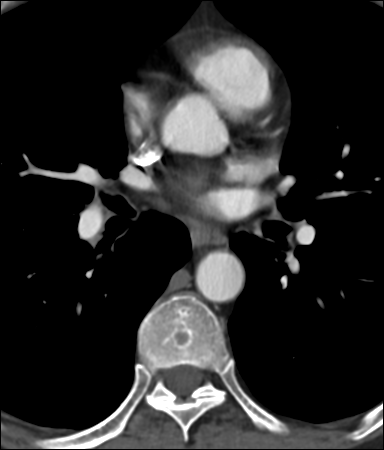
Transverse CT angiogram image through the chest.
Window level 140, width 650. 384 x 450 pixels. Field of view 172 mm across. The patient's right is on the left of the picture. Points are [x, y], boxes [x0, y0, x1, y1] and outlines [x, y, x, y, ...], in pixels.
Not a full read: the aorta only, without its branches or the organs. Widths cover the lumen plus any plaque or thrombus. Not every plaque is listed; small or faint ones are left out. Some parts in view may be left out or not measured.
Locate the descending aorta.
Outline [214, 254, 227, 254, 232, 257, 240, 270, 240, 283, 236, 291, 225, 299, 208, 297, 198, 284, 201, 264].
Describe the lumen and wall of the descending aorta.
Contrast-filled lumen: about 320 HU.
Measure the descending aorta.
Diameter about 20 mm.
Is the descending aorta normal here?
No aneurysm, dissection or stenosis.